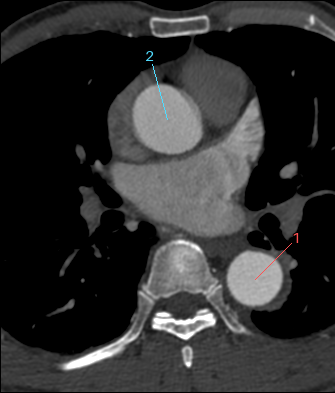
CT angiogram of the chest, axial slice.
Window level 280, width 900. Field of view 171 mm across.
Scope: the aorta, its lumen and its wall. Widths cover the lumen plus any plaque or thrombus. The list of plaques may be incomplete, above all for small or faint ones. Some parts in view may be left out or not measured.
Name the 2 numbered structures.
1. Contrast-filled lumen of the descending thoracic aorta.
2. Contrast-filled lumen of the proximal ascending aorta.
No aneurysm, dissection or stenosis here.